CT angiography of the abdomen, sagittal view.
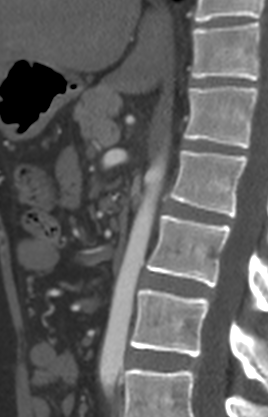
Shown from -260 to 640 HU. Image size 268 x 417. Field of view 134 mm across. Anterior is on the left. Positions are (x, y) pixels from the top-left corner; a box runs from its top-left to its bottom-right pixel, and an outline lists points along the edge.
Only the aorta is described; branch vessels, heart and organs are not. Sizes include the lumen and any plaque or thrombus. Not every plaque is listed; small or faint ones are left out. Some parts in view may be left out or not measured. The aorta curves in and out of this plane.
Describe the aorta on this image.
Abdominal aorta: outline (155, 166) (162, 167) (162, 174) (152, 201) (154, 204) (144, 246) (143, 262) (139, 266) (132, 291) (121, 365) (112, 385) (104, 385) (101, 377) (102, 357) (117, 281) (128, 250) (133, 226) (145, 197) (149, 193) (149, 187) (152, 185) (149, 181) (149, 172)
- finding: single lumen, without aneurysm or stenosis
- size: up to about 10 mm wide on this picture